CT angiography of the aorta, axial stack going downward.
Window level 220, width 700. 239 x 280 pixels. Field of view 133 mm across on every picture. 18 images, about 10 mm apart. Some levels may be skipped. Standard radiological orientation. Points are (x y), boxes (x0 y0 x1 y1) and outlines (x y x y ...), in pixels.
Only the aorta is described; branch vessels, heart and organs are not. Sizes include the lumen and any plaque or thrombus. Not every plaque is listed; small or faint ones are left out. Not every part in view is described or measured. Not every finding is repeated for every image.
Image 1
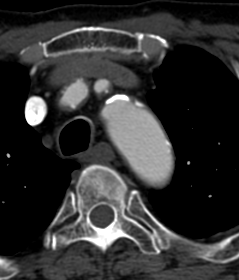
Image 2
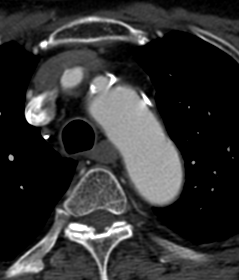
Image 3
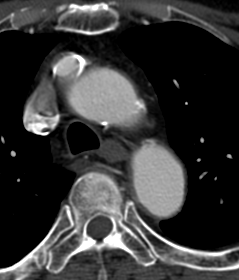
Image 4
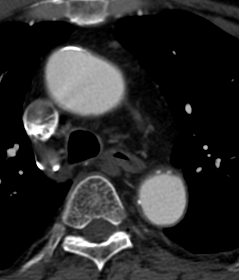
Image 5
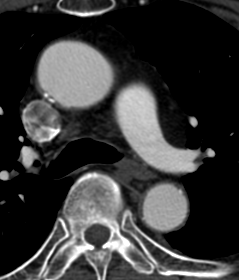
Image 1. Aortic arch outline (100 73 108 77 112 87 124 88 141 96 144 107 170 143 174 171 170 184 164 188 151 186 139 178 112 140 106 120 100 112 101 97 94 89): single lumen, without aneurysm or stenosis, cut lengthwise, about 26 mm wide. Non-calcified plaque or thrombus: (161 186). Wall calcification: (166 142).
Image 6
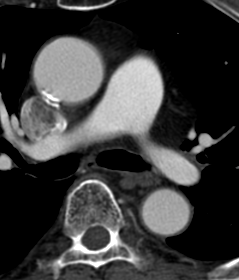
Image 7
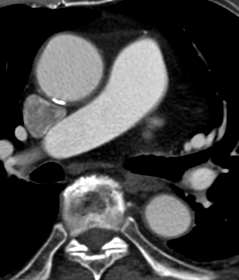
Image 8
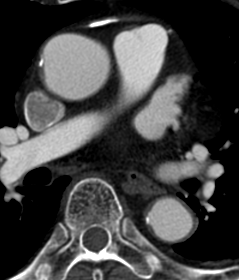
Image 7. Proximal ascending aorta outline (60 34 77 36 89 42 100 55 102 69 99 82 89 94 77 100 67 100 64 104 55 104 40 88 36 76 36 66 40 59 40 48 46 46 53 37): borderline calibre; not dissected or narrowed, about 38 mm across. Wall calcification: (61 102), along the posterior wall. Descending thoracic aorta outline (161 195 175 198 188 209 189 225 183 232 175 236 163 236 155 232 145 217 147 205 155 197): not aneurysmal, dissected or narrowed, measuring 26 by 22 mm.
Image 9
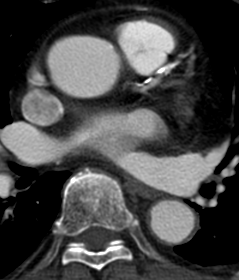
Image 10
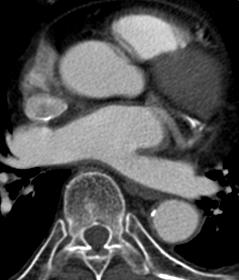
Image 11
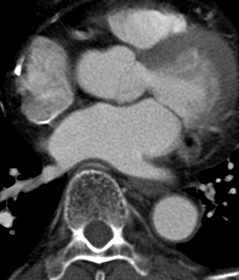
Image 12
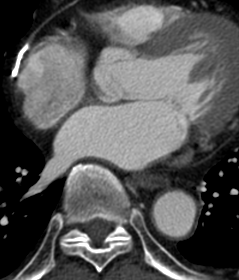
Image 10. Descending thoracic aorta outline (159 199 175 199 188 203 202 216 200 227 190 239 184 243 167 244 154 236 147 221 147 211): no aneurysm, dissection or stenosis, about 28 mm across. Patent lumen: (175 220). Non-calcified plaque or thrombus: (150 221), on the right side; (200 220), on the left side. Wall calcification: (153 213), along the right wall.
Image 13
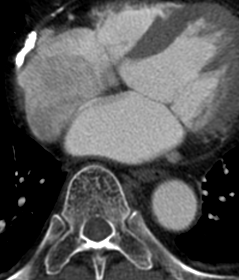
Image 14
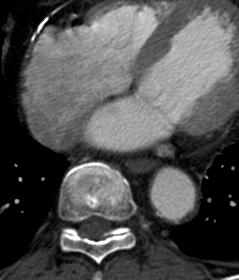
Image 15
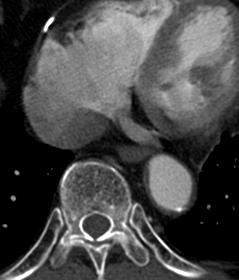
Image 14. Descending thoracic aorta outline (166 167 186 169 196 179 200 191 196 210 186 220 176 224 160 220 150 210 147 199 150 179 160 169): mild dilatation, 32 x 30 mm. Patent lumen: (173 194). Non-calcified plaque or thrombus: (150 203), along the right wall; (197 193), on the left side.
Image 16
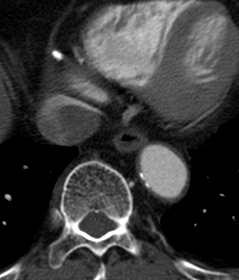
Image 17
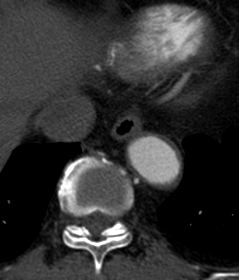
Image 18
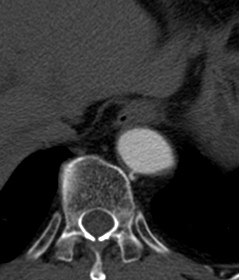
Image 16. Aorta outline (151 141 166 142 184 157 189 172 189 185 184 194 176 200 158 200 143 186 139 178 136 156 138 150 145 143): single lumen, without aneurysm or stenosis, short axis about 28 mm (oblique cut). Patent lumen: (164 171). Non-calcified plaque or thrombus: (140 152), along the right anterior wall; (181 194), along the left posterior wall. Wall calcification: (141 175), along the right wall; (147 184), on the right posterior side.
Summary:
Mild dilatation of the descending thoracic aorta, seen on image 14. Borderline calibre of the ascending aorta, seen from images 4 to 8. In the parts described, no dissection or stenosis on these images. Atherosclerosis, with calcified and non-calcified wall material.